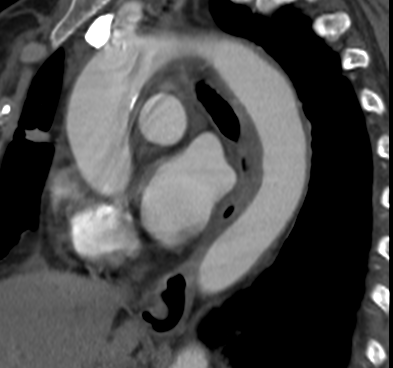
Oblique sagittal (candy-cane) CT angiography reformat of the thoracic aorta.
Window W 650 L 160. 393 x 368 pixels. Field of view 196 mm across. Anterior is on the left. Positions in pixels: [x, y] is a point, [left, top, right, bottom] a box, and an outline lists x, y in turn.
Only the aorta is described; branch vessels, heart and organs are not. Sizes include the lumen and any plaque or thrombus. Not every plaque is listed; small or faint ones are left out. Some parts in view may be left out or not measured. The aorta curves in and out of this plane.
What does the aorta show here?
Aorta from the ascending part to the descending thoracic part outline [123, 26, 156, 38, 221, 31, 255, 42, 288, 77, 308, 122, 308, 182, 290, 227, 250, 273, 215, 295, 198, 295, 194, 284, 207, 252, 253, 193, 263, 170, 260, 134, 214, 63, 195, 49, 179, 50, 147, 77, 128, 113, 130, 183, 94, 188, 72, 150, 69, 104, 89, 61]: not aneurysmal, dissected or narrowed, up to about 30 mm wide on this picture. Non-calcified plaque or thrombus: [198, 36]; [286, 227]; [303, 122]. Calcified plaque: [133, 100].